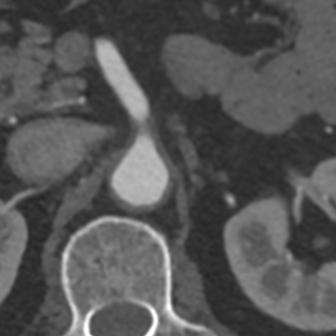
Axial CT angiography image of the abdomen.
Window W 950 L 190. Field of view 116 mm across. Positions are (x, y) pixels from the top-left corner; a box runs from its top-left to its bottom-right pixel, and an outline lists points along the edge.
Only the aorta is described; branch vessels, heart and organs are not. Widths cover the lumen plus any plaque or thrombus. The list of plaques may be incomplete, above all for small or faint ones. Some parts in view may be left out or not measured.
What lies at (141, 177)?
Patent lumen of the abdominal aorta.
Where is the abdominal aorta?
(112, 137)-(167, 204).
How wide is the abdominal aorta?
About 18 mm wide, cut at a slant.
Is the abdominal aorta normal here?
Single lumen, without aneurysm or stenosis.
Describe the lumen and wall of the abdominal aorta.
Patent lumen: near 380 HU.